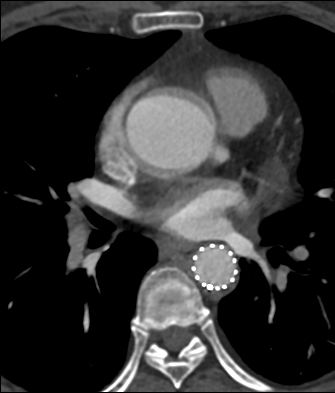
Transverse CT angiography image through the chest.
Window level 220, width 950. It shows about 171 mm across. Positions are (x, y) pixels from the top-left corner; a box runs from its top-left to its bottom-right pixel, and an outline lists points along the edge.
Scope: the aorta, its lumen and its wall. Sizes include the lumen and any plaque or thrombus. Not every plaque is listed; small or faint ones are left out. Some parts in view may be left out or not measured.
FINDINGS
Descending thoracic aorta outline (206, 248) (223, 248) (232, 258) (233, 277) (222, 286) (203, 282) (195, 271) (197, 255): no aneurysm, dissection or stenosis, 21 x 19 mm. A stent is in place; its struts show as bright spots around the lumen.
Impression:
No aneurysm, dissection or stenosis here.